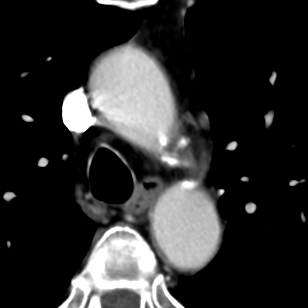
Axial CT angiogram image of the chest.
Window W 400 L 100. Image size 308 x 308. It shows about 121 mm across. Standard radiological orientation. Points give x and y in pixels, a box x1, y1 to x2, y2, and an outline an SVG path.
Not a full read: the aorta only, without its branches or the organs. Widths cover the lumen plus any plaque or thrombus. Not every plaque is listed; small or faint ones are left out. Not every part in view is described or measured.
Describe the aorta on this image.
Ascending aorta: outline M124 48L144 53L165 81L172 104L170 131L173 143L164 150H156L127 138L99 106L96 95L99 66Z
- finding: not aneurysmal, dissected or narrowed
- size: about 27 mm wide, cut at a slant
- lumen: about 230 HU
- wall calcification: (x=163, y=141), along the left posterior wall
Descending aorta: outline M183 185L205 186L213 196L221 217V240L216 250L192 274L179 272L167 265L152 248L149 236V219L157 204L166 193Z
- finding: single lumen, without aneurysm or stenosis
- size: short axis about 28 mm (oblique cut)
- lumen: (x=185, y=225), near 200 HU
- non-calcified wall material: outline M150 217L153 218L155 237L166 256L178 266L197 265L199 269L192 274H185L167 265L159 257L150 244Z, on the right posterior side; outline M196 185L205 186L213 196L221 217L220 226L212 204L194 189Z, on the left anterior side